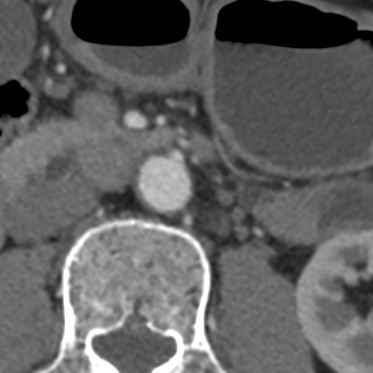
Transverse CT angiogram image through the abdomen.
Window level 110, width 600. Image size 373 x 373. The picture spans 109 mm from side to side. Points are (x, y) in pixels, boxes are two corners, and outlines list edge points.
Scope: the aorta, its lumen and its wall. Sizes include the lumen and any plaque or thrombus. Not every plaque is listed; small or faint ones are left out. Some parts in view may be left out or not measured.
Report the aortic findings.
Abdominal aorta (137, 155)-(189, 209): not aneurysmal, dissected or narrowed, measuring 17 by 14 mm.